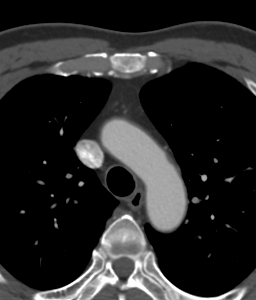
Transverse CT angiogram image through the upper chest.
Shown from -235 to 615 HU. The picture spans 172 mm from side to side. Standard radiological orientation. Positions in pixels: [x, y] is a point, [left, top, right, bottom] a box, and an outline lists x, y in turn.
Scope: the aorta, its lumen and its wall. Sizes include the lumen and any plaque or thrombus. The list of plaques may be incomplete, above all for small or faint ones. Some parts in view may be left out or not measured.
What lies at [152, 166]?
Patent lumen of the aortic arch.
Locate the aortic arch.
Outline [113, 120, 125, 121, 143, 132, 164, 153, 167, 161, 174, 168, 181, 181, 185, 200, 182, 216, 175, 226, 169, 229, 161, 229, 152, 222, 147, 208, 147, 186, 145, 182, 103, 144, 102, 131, 104, 127].
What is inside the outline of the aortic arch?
Patent lumen: about 320 HU.
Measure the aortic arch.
Seen along its length, about 25 mm in width.
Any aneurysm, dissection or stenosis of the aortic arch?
Single lumen, without aneurysm or stenosis.